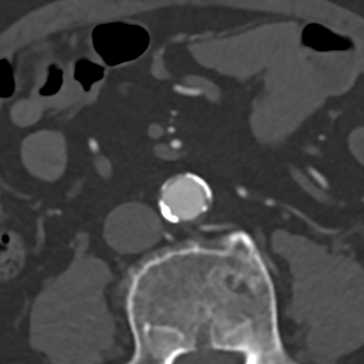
Transverse CT angiogram image through the abdomen.
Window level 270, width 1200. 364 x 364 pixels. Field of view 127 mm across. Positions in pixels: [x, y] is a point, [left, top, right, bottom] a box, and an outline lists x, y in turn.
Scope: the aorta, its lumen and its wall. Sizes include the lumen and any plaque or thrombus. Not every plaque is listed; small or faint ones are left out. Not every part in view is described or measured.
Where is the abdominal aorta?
[162, 173, 213, 220].
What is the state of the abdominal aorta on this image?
No aneurysm, dissection or stenosis.
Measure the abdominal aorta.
Short axis about 16 mm (oblique cut).
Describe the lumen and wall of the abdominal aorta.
Lumen: outline [185, 176, 198, 181, 203, 196, 201, 210, 192, 218, 182, 218, 181, 213, 163, 197, 164, 191, 177, 178], near 420 HU. Wall calcification: [166, 212], on the right posterior side; [200, 181], on the left anterior side; [204, 208], along the left posterior wall.